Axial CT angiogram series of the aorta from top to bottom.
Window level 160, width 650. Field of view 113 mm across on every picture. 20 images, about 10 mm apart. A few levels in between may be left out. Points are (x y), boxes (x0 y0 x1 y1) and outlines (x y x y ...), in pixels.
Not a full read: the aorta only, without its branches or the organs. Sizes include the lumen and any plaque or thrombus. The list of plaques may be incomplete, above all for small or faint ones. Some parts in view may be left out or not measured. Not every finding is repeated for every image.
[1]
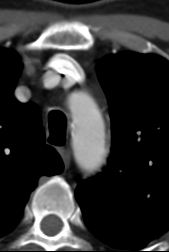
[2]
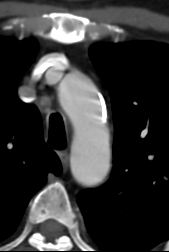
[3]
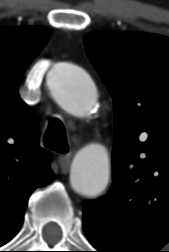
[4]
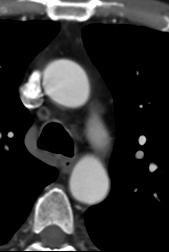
Image 1. Aortic arch outline (73 93 83 93 87 95 95 104 101 117 103 153 101 155 101 161 94 168 86 168 83 166 77 160 74 153 73 137 69 128 69 123 72 118 70 96): no aneurysm, dissection or stenosis, seen along its length, about 21 mm in width.
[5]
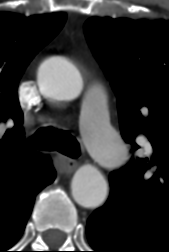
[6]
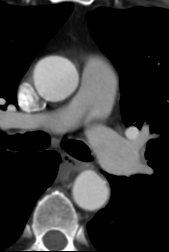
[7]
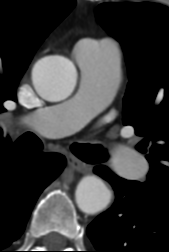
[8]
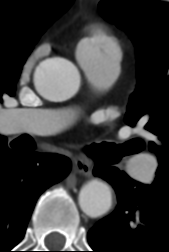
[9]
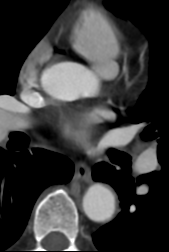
Image 7. Proximal ascending aorta outline (50 56 59 56 69 60 75 69 75 82 71 91 67 96 59 100 48 100 44 98 36 90 32 79 32 70 35 64 39 60): no aneurysm, dissection or stenosis, about 30 mm across. Descending aorta outline (86 177 94 177 100 180 109 187 111 192 109 202 104 207 93 212 83 211 76 201 77 187): no aneurysm, dissection or stenosis, measuring 24 by 24 mm.
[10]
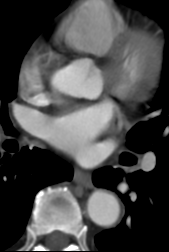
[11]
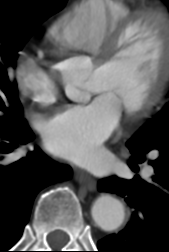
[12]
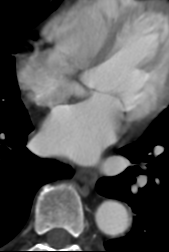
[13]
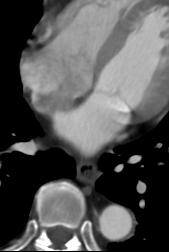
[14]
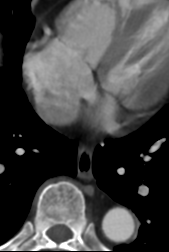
Image 11. Descending aorta outline (102 197 110 197 120 202 126 209 126 218 119 226 111 229 104 229 93 218 93 206 96 201): single lumen, without aneurysm or stenosis, 24 x 21 mm. Non-calcified plaque or thrombus: (125 213), on the left side.
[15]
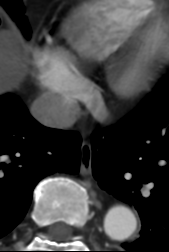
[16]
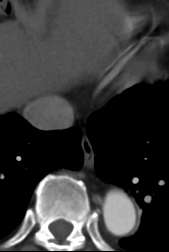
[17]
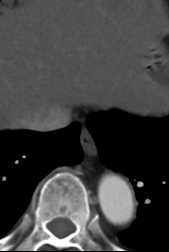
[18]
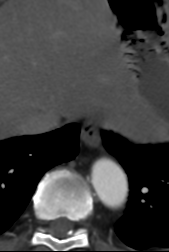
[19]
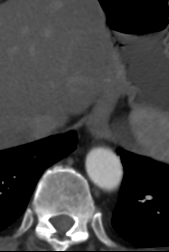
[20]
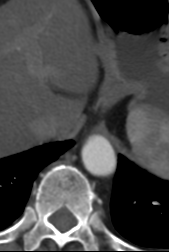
Image 18. Descending aorta outline (102 160 107 160 115 164 122 172 126 181 126 192 118 204 110 205 106 203 99 196 92 182 93 167 98 161): not aneurysmal, dissected or narrowed, about 22 mm wide, cut at a slant.
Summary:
No aneurysm, dissection or stenosis on these images. Atherosclerosis, with calcified and non-calcified wall material.